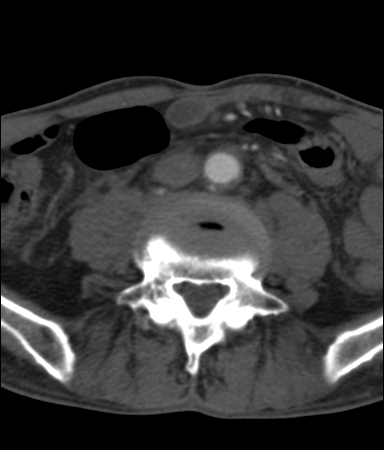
Transverse CT angiogram image through the abdomen.
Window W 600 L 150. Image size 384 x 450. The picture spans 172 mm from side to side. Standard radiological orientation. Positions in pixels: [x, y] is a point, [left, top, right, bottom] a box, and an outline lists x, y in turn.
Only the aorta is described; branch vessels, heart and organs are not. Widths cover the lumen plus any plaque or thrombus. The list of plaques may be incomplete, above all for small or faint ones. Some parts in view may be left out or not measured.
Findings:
Abdominal aorta outline [215, 150, 236, 153, 245, 162, 245, 174, 236, 185, 220, 186, 206, 178, 204, 162]: no aneurysm, dissection or stenosis, measuring 20 by 16 mm. Lumen: outline [215, 153, 227, 153, 237, 160, 239, 173, 234, 179, 220, 183, 213, 182, 206, 175, 204, 167, 207, 159], near 230 HU. Non-calcified wall material: [232, 183], on the left posterior side.
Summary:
No aneurysm, dissection or stenosis here. Atherosclerosis, with non-calcified plaque or thrombus.